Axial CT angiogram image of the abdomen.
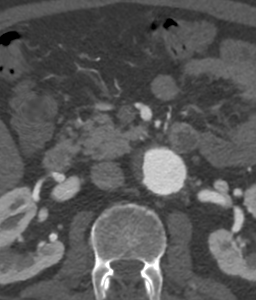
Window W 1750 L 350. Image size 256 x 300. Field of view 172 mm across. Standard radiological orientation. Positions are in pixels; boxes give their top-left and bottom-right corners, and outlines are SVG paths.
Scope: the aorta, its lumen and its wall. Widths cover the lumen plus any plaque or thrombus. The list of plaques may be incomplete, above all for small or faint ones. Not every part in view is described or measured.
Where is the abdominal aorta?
x1=131 y1=146 x2=186 y2=194.
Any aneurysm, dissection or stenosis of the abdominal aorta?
Aneurysmal.
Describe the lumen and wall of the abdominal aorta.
Lumen: near 830 HU. Non-calcified wall material: outline M145 146L151 147L143 153L141 166L143 177L142 180H140L132 171L131 160L135 152Z, along the right wall.
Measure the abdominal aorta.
Measuring 39 by 30 mm.